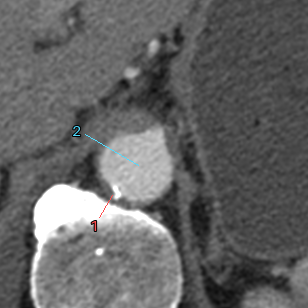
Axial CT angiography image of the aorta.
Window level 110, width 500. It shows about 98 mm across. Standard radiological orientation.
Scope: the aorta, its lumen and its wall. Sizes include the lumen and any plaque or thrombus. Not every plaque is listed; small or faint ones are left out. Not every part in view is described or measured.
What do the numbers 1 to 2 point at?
1. Wall calcification in the aorta.
2. Lumen of the aorta.
No aneurysm, dissection or stenosis here. Atherosclerosis, with calcified plaque.